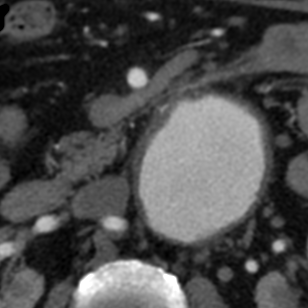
Transverse CT angiogram image through the abdomen.
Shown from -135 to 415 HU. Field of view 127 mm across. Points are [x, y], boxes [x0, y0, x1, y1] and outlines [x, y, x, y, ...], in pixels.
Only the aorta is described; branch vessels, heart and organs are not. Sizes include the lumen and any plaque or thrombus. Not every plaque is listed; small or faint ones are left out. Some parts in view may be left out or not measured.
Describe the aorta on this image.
Abdominal aorta [140, 97, 263, 241]: aneurysm, short axis about 50 mm (oblique cut). Lumen: about 220 HU.